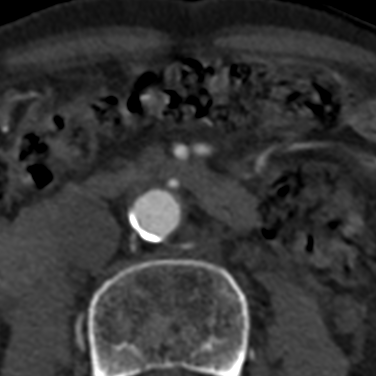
Transverse CT angiogram image through the abdomen.
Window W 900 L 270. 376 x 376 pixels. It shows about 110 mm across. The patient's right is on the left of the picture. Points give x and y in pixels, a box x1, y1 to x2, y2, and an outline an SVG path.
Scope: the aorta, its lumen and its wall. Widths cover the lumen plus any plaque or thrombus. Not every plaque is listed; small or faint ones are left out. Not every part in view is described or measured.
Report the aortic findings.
Abdominal aorta: outline M151 191H165L181 201L175 226L158 241L144 239L130 220V207Z
- finding: no aneurysm, dissection or stenosis
- size: measuring 16 by 14 mm
- patent lumen: (x=158, y=212)
- wall calcification: (x=147, y=236), on the right posterior side